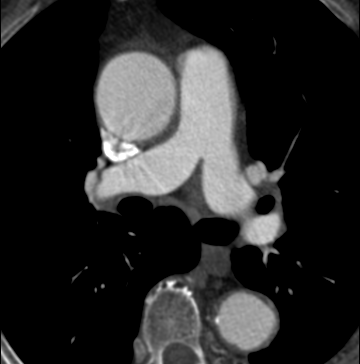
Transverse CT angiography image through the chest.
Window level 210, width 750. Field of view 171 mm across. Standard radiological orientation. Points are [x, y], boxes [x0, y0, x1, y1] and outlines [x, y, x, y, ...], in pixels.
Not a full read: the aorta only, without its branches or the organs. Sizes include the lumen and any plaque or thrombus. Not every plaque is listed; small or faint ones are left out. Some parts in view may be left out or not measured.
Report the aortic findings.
Ascending aorta: [97, 53, 175, 139]
- finding: borderline calibre; not dissected or narrowed
- size: diameter about 39 mm
- lumen: near 330 HU
Descending thoracic aorta: [214, 291, 275, 349]
- finding: not aneurysmal, dissected or narrowed
- size: diameter about 29 mm
- lumen: outline [235, 294, 255, 297, 273, 313, 274, 321, 266, 338, 248, 349, 243, 349, 235, 342, 226, 339, 219, 327, 221, 322, 219, 311, 222, 304]
- wall calcification: [217, 320], on the right side